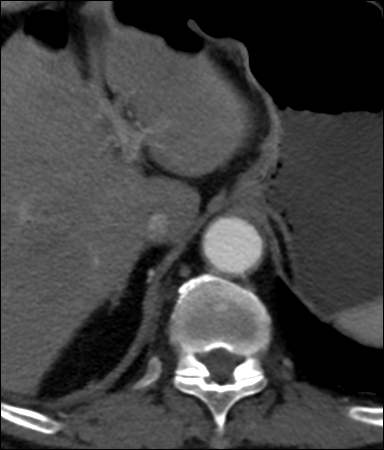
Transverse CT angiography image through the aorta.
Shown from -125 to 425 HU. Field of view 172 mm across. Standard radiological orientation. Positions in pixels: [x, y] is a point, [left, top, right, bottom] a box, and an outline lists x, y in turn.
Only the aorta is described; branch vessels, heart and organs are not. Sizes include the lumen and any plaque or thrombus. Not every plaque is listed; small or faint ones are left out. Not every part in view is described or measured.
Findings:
Aorta [204, 219, 260, 272]: no aneurysm, dissection or stenosis, diameter about 25 mm.
IMPRESSION
No aneurysm, dissection or stenosis here.